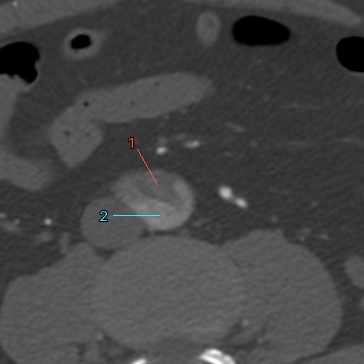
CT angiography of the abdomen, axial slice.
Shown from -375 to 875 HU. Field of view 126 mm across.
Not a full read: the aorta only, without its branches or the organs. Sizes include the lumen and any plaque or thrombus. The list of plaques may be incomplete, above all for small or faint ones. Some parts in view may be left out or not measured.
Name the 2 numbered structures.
1. Non-calcified plaque or thrombus in the abdominal aorta.
2. True lumen of the abdominal aorta.
Dissection of the abdominal aorta.